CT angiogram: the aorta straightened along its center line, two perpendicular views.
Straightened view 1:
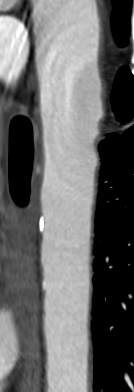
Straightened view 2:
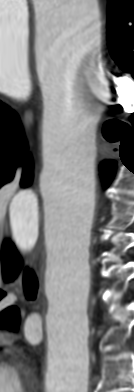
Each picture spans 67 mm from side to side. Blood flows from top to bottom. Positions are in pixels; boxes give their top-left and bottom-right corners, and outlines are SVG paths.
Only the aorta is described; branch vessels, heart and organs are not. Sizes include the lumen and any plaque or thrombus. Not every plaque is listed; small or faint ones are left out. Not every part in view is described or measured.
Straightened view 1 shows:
Aorta from the ascending part to the descending thoracic part outline M33 0H95L99 22L96 65L101 88V114L92 143L97 161L93 172L88 248L90 391H44L42 295L45 291L41 261L43 234L39 232V220L43 214L41 188L45 151Z: no aneurysm, dissection or stenosis, up to about 31 mm wide on this picture. Wall calcification: (x=41, y=223).
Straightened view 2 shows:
Aorta from the ascending part to the descending thoracic part outline M32 0H96L101 23L99 52L105 96L94 131L95 203L87 259L92 330L89 334L92 379L89 391L43 390V339L46 335L42 310L47 255L39 180L44 158V101L36 68V20Z: no aneurysm, dissection or stenosis, greatest width here about 32 mm. Non-calcified plaque or thrombus: (x=45, y=306).
IMPRESSION
No aneurysm, dissection or stenosis here. Atherosclerosis, with calcified plaque and non-calcified plaque or thrombus.